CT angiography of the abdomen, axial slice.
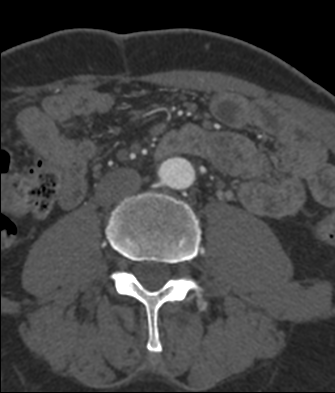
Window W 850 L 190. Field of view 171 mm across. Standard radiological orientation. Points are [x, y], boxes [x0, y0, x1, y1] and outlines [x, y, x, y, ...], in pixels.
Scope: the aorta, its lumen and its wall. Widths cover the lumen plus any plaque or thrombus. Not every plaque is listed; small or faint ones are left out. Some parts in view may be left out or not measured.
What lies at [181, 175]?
Patent lumen of the abdominal aorta.
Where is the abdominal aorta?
[160, 159, 193, 188].
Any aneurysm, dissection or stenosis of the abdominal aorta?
Normal.
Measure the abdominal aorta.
18 x 15 mm.
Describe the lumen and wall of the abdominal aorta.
Patent lumen: about 340 HU.